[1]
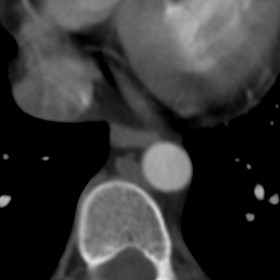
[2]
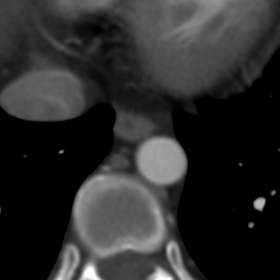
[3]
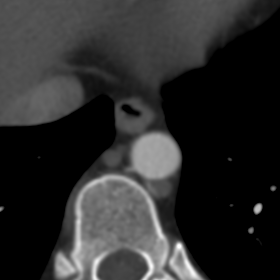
CT angiogram of the aorta, axial stack going downward.
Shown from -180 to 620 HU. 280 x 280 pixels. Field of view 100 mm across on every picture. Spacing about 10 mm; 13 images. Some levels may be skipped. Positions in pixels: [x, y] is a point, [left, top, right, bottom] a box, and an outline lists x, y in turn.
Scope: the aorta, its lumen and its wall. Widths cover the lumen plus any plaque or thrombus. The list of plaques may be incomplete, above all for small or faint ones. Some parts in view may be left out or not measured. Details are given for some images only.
Image 1. Descending thoracic aorta outline [154, 144, 172, 144, 187, 157, 189, 176, 179, 188, 158, 188, 145, 176, 143, 161]: normal, measuring 18 by 16 mm.
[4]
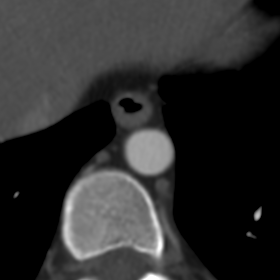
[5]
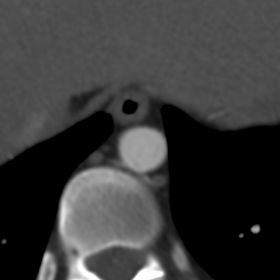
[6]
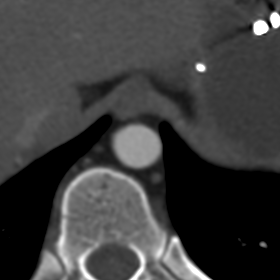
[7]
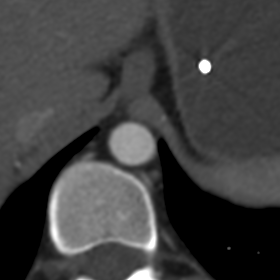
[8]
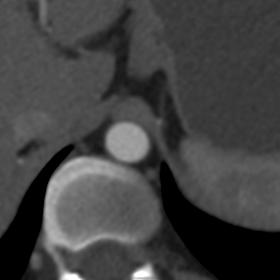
Image 8. Aorta outline [119, 123, 132, 123, 146, 135, 146, 151, 139, 158, 121, 160, 109, 150, 107, 135]: normal, about 14 mm across.
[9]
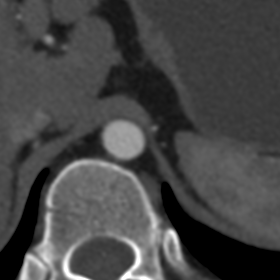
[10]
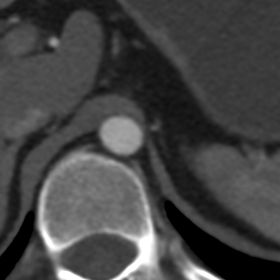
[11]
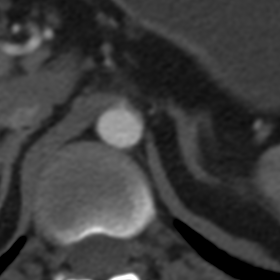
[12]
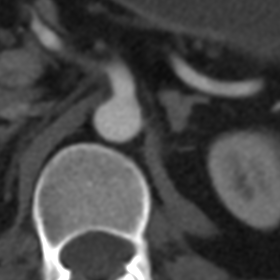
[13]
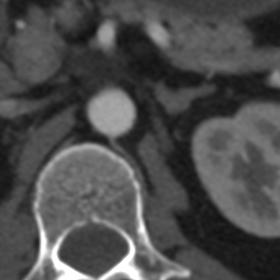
Image 13. Aorta outline [106, 91, 121, 91, 132, 104, 131, 125, 119, 133, 105, 133, 90, 120, 90, 103]: normal, measuring 16 by 15 mm.
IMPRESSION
Normal aorta on these images.